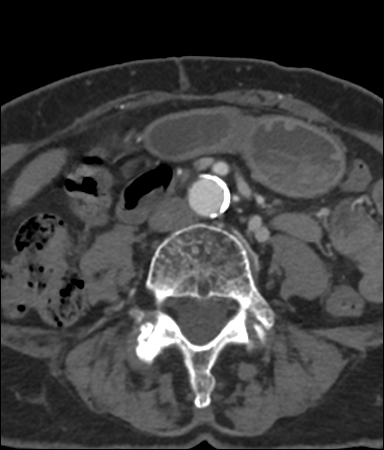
CT angiography of the abdomen, axial slice.
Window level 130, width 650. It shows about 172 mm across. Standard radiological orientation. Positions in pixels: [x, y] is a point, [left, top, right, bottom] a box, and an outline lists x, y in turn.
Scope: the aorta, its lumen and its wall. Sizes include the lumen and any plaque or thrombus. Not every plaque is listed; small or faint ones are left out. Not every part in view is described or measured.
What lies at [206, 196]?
Contrast-filled lumen of the abdominal aorta.
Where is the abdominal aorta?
[191, 174, 230, 215].
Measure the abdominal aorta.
Diameter about 18 mm.
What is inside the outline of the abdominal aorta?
Contrast-filled lumen: [206, 196]. Calcified plaque: [213, 215], on the posterior side; [225, 205], along the left posterior wall.
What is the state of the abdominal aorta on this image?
Not aneurysmal, dissected or narrowed.